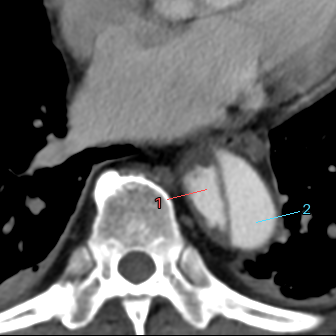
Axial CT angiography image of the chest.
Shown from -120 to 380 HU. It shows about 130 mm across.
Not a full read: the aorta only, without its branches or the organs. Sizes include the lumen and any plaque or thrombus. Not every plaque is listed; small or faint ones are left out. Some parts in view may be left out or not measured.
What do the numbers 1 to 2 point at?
1. True lumen of the descending thoracic aorta.
2. False lumen of the descending thoracic aorta.
Dissection of the descending thoracic aorta.